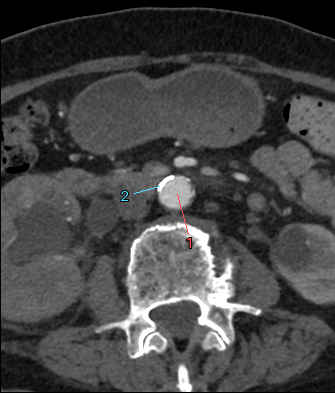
Axial CT angiography image of the abdomen.
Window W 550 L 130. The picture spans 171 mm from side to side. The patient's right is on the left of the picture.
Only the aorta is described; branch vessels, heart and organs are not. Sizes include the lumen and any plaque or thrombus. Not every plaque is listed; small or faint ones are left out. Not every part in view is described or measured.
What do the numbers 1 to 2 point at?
1. Contrast-filled lumen of the abdominal aorta.
2. Wall calcification in the abdominal aorta.
No aneurysm, dissection or stenosis here. Atherosclerosis, with calcified plaque.